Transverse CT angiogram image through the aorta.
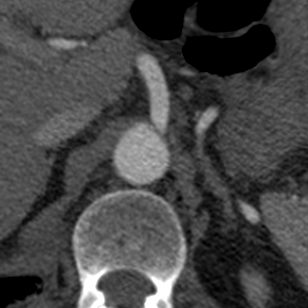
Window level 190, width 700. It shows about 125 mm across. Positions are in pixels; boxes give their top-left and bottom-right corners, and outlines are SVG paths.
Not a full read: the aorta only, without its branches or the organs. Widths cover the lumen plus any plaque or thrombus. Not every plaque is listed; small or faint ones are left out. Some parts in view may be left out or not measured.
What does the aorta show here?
Aorta: x1=115 y1=125 x2=168 y2=184
- finding: no aneurysm, dissection or stenosis
- size: about 23 mm across
- patent lumen: about 270 HU